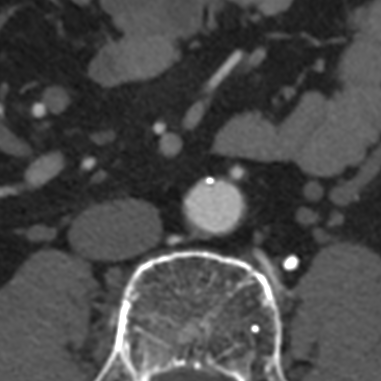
Axial CT angiography image of the abdomen.
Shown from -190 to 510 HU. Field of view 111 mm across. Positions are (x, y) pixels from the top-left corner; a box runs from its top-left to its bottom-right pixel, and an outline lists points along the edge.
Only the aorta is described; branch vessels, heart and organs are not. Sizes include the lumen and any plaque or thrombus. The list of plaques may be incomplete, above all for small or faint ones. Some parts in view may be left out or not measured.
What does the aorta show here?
Abdominal aorta (189, 179)-(239, 229): no aneurysm, dissection or stenosis, diameter about 15 mm. Patent lumen: near 280 HU. Wall calcification: (210, 180), on the anterior side.